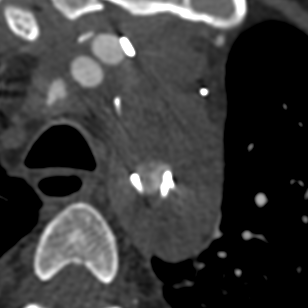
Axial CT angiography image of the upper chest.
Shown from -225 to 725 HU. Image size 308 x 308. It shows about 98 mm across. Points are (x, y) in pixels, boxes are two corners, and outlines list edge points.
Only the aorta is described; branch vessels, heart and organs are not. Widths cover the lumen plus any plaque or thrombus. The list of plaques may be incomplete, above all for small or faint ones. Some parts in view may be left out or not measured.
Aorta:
Aortic arch outline (165, 82) (180, 82) (200, 92) (222, 118) (222, 196) (218, 227) (202, 249) (176, 257) (156, 257) (144, 249) (110, 206) (112, 151) (122, 125) (137, 99): dissected segment, about 36 mm wide, cut at a slant. True lumen: (151, 185), on the right posterior side, about 280 HU. Non-calcified wall material: (175, 127), around most of the circumference. Bright stent struts ring the lumen.
Summary:
Dissection of the aortic arch.